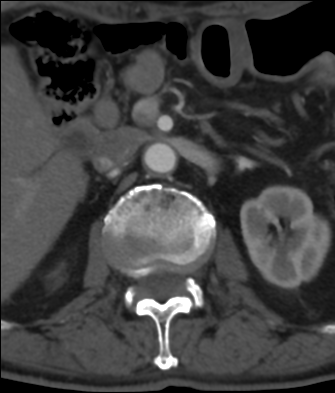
Transverse CT angiogram image through the abdomen.
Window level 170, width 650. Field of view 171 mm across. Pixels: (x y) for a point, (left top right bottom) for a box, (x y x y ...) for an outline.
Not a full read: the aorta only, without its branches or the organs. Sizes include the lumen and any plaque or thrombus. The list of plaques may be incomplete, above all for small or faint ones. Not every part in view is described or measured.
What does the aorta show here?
[{"segment": "abdominal aorta", "location": "(143 143 176 177)", "finding": "single lumen, without aneurysm or stenosis", "size": "measuring 18 by 17 mm", "lumen": "outline (155 143 168 144 175 153 176 159 173 168 167 172 155 171 149 168 144 161 145 151)", "non-calcified plaque or thrombus": "outline (144 163 155 172 169 172 170 174 165 177 153 177 144 169), along the posterior wall"}]